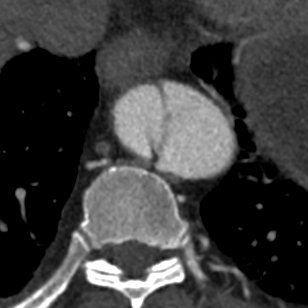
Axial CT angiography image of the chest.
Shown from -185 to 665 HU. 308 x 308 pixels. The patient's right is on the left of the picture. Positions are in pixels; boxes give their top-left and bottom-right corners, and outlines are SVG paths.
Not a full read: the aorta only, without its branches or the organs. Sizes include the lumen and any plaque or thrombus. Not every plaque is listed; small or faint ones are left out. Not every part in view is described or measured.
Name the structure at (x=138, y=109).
True lumen of the descending thoracic aorta.
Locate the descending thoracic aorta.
Outline M162 81L192 87L212 101L227 118L229 129L233 132V153L229 163L212 176L183 178L163 172L123 145L115 133V101L138 85H158Z.
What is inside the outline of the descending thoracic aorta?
True lumen: outline M138 85L159 87L157 96L165 120L159 147L143 152L151 155L148 160L123 145L115 133V101Z, on the right side, about 380 HU. False lumen: (x=192, y=129), on the left side, about 370 HU.
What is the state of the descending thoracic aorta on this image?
Dissected, with a true and a false lumen.